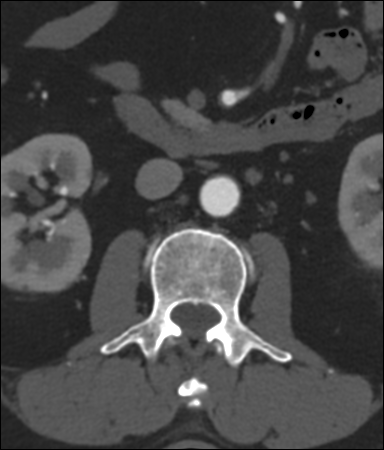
Transverse CT angiography image through the abdomen.
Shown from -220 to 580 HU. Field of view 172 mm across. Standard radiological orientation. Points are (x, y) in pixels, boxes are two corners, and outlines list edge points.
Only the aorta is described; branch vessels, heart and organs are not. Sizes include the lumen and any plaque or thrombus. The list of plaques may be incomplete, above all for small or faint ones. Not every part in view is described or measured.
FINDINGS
Abdominal aorta outline (215, 177) (227, 177) (239, 191) (236, 206) (225, 215) (212, 215) (201, 204) (201, 188): single lumen, without aneurysm or stenosis, diameter about 18 mm.
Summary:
No aneurysm, dissection or stenosis here.